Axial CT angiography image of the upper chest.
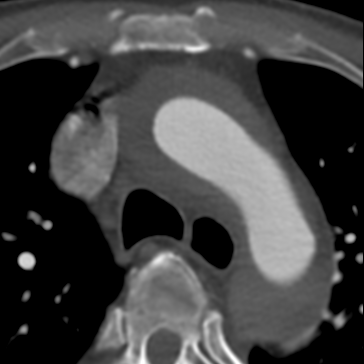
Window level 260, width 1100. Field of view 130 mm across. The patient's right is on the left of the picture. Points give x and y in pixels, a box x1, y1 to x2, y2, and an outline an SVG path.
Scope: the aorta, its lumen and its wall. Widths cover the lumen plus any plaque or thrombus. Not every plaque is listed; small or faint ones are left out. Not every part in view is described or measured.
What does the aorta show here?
[{"segment": "aortic arch", "location": "outline M166 66L200 68L232 83L316 203L329 242V274L314 321L303 332L286 340L261 336L233 315L228 283L241 231L229 212L222 207L202 211L188 205L123 151L121 117L138 79Z", "finding": "non-enhancing wall thickening beside the lumen", "size": "cut lengthwise, about 43 mm wide", "contrast-filled lumen": "(x=218, y=153), taking 45% of the vessel's area, about 480 HU", "wall thickening": "outline M167 66L200 68L232 83L245 96L281 153L277 157L245 125L212 101L194 95H179L160 101L148 128L154 145L175 167L224 195L223 203L209 211L192 207L174 196L123 151L125 128L121 117L138 80L144 74Z; (x=235, y=216); outline M283 162L313 198L324 222L329 242V274L324 298L314 321L303 332L279 340L250 332L233 315L228 306V283L242 240L247 244V252L255 267L268 280L272 290L294 283L317 252L314 233L282 168Z"}]